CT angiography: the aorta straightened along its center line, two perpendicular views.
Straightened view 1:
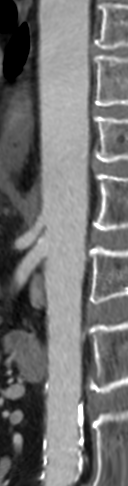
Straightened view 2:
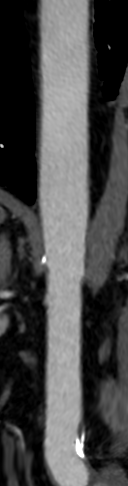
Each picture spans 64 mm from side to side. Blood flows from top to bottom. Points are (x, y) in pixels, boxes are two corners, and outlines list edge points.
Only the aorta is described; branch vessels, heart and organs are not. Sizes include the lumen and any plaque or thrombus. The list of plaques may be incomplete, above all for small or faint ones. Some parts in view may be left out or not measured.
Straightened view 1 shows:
Aorta from the descending thoracic part to the abdominal part: (38, 0)-(89, 485)
- finding: not aneurysmal, dissected or narrowed
- size: greatest width here about 25 mm
- calcified plaque: (45, 444); (47, 386); (80, 408); (80, 462)
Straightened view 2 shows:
Aorta from the descending thoracic part to the abdominal part: (39, 0)-(97, 485)
- finding: single lumen, without aneurysm or stenosis
- size: greatest width here about 24 mm
- non-calcified plaque or thrombus: (51, 480); (92, 472)
- calcified plaque: (44, 259); (79, 452)
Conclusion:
No aneurysm, dissection or stenosis here. Atherosclerosis, with calcified plaque and non-calcified plaque or thrombus.